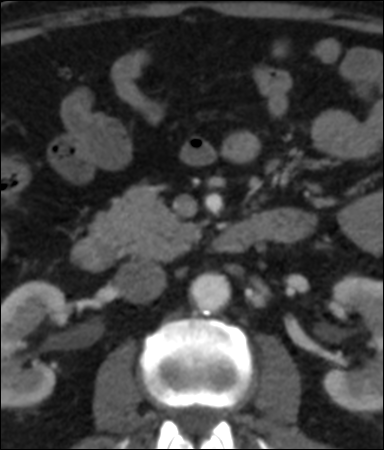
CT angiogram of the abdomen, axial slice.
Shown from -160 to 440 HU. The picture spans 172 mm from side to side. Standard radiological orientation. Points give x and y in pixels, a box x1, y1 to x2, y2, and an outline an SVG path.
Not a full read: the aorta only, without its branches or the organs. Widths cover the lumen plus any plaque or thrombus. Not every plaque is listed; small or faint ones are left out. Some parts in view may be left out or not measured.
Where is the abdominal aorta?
x1=191 y1=275 x2=228 y2=314.
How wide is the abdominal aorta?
19 x 16 mm.
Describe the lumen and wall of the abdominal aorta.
Lumen: outline M202 275H214L227 282L228 298L215 311H212L213 306L208 301L203 302L191 292L192 285Z.
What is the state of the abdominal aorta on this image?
Single lumen, without aneurysm or stenosis.